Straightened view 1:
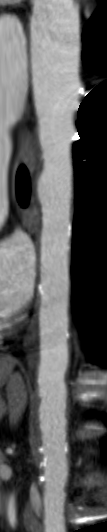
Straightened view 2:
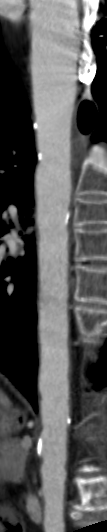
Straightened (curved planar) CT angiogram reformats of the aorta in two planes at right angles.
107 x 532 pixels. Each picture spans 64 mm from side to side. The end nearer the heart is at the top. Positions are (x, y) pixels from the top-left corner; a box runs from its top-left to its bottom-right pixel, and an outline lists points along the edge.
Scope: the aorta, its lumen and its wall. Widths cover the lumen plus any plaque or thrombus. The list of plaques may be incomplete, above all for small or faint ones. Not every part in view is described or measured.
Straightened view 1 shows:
Aorta from the ascending part to the abdominal part (31, 0)-(83, 531): no aneurysm, dissection or stenosis, greatest width here about 28 mm. Non-calcified wall material: (39, 221); (39, 438); (66, 378). Wall calcification: (41, 449); (42, 479); (77, 136); (81, 90).
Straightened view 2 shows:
Aorta from the ascending part to the abdominal part (30, 0)-(78, 531): single lumen, without aneurysm or stenosis, greatest width here about 27 mm. Non-calcified wall material: (38, 412); (68, 446). Wall calcification: (35, 125); (39, 446); (67, 216).
IMPRESSION
No aneurysm, dissection or stenosis here. Atherosclerosis, with calcified and non-calcified wall material.